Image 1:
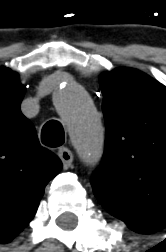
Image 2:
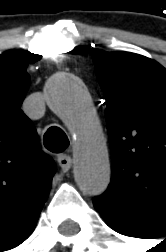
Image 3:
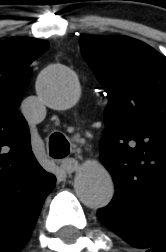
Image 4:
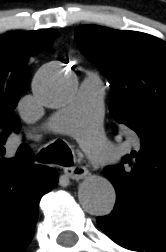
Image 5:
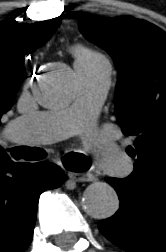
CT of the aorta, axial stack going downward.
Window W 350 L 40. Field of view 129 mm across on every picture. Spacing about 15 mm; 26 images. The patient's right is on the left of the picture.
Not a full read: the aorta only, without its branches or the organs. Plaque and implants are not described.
Images 1 to 5: ascending aorta, aortic arch and descending aorta.
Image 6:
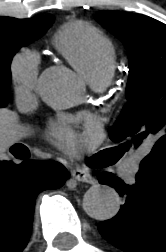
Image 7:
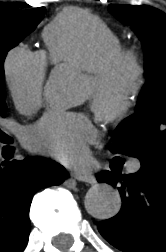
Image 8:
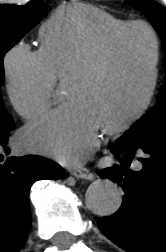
Images 6 to 8: proximal ascending aorta and descending aorta.
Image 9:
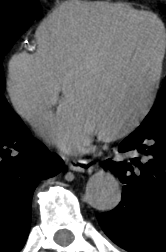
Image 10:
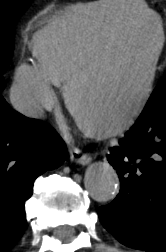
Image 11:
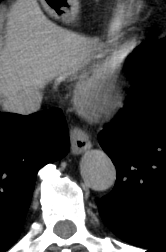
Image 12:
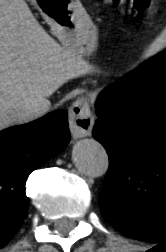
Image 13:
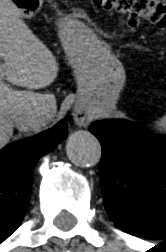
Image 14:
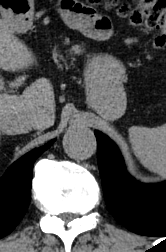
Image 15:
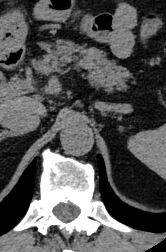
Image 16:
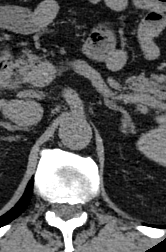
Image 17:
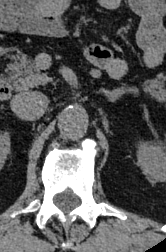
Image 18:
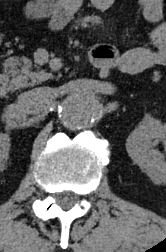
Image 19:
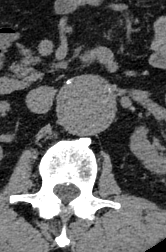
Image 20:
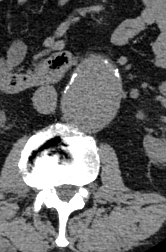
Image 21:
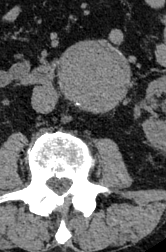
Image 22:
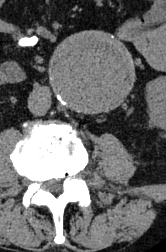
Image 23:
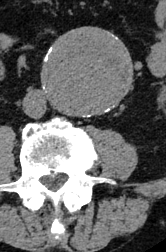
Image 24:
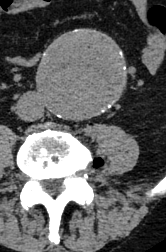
Images 20 to 24: abdominal aorta.
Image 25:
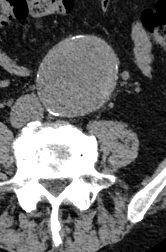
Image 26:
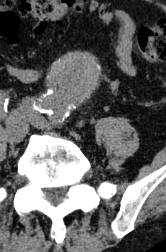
Images 25-26 pass through the abdominal aorta.
No intravenous contrast. Attenuation in the aorta is near 40 HU.